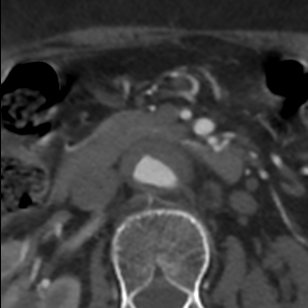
Axial CT angiography image of the abdomen.
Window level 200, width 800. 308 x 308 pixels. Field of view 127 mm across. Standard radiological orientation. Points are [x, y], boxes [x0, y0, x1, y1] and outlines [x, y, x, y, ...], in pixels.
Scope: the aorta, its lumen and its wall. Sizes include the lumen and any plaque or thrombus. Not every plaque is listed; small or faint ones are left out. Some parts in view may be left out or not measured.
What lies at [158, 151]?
False lumen of the abdominal aorta.
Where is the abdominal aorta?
Outline [149, 140, 164, 143, 175, 154, 178, 163, 176, 183, 155, 193, 139, 190, 129, 180, 125, 170, 129, 153, 139, 143].
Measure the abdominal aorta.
About 22 mm across.
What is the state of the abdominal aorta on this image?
Dissection, with two lumens.
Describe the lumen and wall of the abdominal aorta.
True lumen: [151, 171], on the posterior side. False lumen: [158, 151], nearly circumferential, about 60 HU.